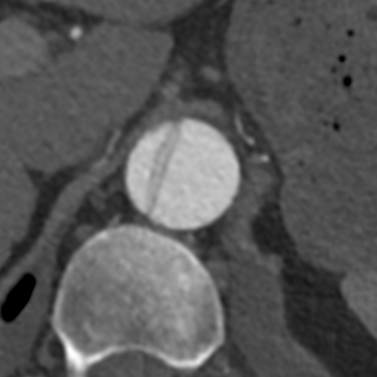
Axial CT angiography image of the aorta.
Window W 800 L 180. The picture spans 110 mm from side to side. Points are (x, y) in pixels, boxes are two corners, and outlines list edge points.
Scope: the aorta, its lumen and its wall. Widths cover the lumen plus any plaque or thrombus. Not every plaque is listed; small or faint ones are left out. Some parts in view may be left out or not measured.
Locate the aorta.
Outline (184, 119) (211, 126) (230, 145) (237, 161) (237, 192) (209, 222) (195, 229) (170, 229) (137, 208) (128, 192) (125, 171) (130, 152) (146, 131).
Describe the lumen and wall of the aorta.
True lumen: outline (184, 119) (195, 119) (196, 129) (177, 152) (173, 164) (161, 168) (147, 210) (142, 212) (125, 182) (130, 152) (146, 131) (154, 131) (160, 124) (179, 124), along the right anterior wall. False lumen: outline (201, 123) (211, 126) (233, 150) (237, 192) (209, 222) (195, 229) (170, 229) (151, 219) (148, 206) (162, 168) (174, 164) (178, 152), along the left posterior wall, about 370 HU.
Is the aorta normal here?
Dissection.
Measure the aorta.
33 x 32 mm.